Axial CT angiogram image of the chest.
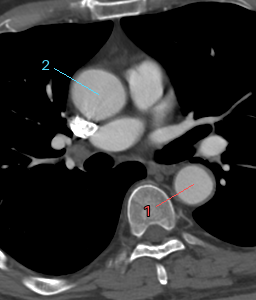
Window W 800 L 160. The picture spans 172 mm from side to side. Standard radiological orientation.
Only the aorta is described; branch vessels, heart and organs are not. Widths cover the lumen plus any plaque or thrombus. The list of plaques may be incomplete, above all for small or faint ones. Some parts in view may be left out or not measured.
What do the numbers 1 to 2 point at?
1. Patent lumen of the descending thoracic aorta.
2. Patent lumen of the proximal ascending aorta.
Borderline calibre of the proximal ascending aorta.